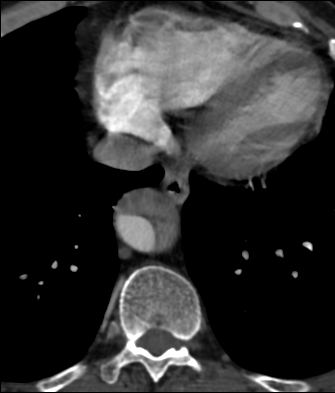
CT angiogram of the chest, axial slice.
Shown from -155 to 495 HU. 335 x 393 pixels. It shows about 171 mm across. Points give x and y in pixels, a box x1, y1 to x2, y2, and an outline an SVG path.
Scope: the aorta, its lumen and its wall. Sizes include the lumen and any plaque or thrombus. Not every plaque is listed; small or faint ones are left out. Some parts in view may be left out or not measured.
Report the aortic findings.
Descending aorta: outline M136 190L157 191L164 195L175 208L176 235L163 248L139 251L119 236L115 227L117 206L127 194Z
- finding: dissected, with a true and a false lumen
- size: 33 x 32 mm
- true lumen: outline M119 214L138 216L151 225L155 243L150 251H139L119 236L115 227V216Z, along the right posterior wall, about 260 HU
- false lumen: outline M127 194L130 195L129 199L133 204L144 195L151 199L155 208L160 207L162 210L156 214L145 211L137 215L118 213V207L124 208L127 205L128 200L125 197Z, on the right anterior side; outline M168 223L173 226V232L168 236L165 246L157 248L159 234L162 232L161 228L160 230L157 228L160 224Z, on the left posterior side
- non-calcified plaque or thrombus: (x=124, y=203), on the right anterior side; outline M136 190H142L143 193L138 201L133 203L130 193Z, on the right anterior side; outline M153 190L164 195L173 204L177 216L176 225L170 224L168 220L166 223L157 221L158 226L155 228L148 219L141 215L143 212L151 215L153 213L165 215L164 210L160 206L156 207L152 201Z, on the left anterior side